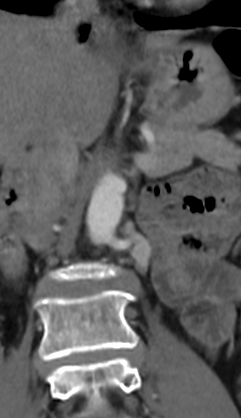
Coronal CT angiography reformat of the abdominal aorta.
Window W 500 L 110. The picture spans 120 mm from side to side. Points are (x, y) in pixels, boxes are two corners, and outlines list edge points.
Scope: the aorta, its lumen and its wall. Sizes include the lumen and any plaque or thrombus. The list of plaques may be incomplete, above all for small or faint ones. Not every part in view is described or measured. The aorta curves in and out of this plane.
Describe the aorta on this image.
Abdominal aorta (88, 176)-(122, 240): no aneurysm, dissection or stenosis, greatest width here about 16 mm.